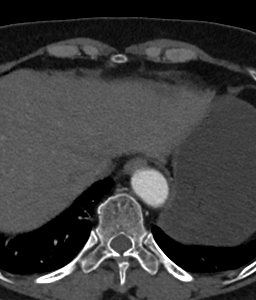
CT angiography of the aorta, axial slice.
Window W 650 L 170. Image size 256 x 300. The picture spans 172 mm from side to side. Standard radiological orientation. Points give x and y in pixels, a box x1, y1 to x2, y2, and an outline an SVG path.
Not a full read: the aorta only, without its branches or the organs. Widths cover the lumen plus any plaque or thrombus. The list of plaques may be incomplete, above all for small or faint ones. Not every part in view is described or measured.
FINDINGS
Aorta x1=131 y1=169 x2=168 y2=206: single lumen, without aneurysm or stenosis, short axis about 22 mm (oblique cut).
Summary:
No aneurysm, dissection or stenosis here.